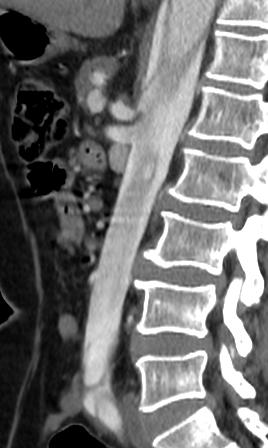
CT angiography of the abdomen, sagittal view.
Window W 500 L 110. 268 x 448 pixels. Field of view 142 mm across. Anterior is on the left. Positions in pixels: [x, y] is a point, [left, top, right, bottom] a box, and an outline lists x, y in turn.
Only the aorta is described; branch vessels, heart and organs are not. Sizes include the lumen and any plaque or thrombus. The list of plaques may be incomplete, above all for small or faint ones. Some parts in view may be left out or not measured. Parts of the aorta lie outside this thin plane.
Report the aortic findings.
[{"segment": "aorta from the descending thoracic part to the abdominal part", "location": "outline [165, 0, 214, 0, 214, 7, 191, 104, 129, 269, 106, 356, 109, 375, 99, 382, 114, 404, 84, 404, 95, 387, 85, 383, 93, 276, 133, 146, 112, 135, 141, 121, 121, 113, 137, 106, 144, 93]", "finding": "dissection", "size": "greatest width here about 27 mm", "true lumen": "[106, 290]; [182, 19]", "false lumen": "[98, 342]; [158, 37]; [166, 126]", "non-calcified wall material": "[141, 112], near 110 HU"}]